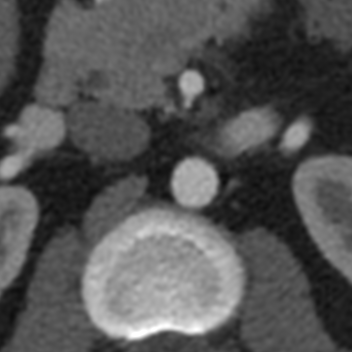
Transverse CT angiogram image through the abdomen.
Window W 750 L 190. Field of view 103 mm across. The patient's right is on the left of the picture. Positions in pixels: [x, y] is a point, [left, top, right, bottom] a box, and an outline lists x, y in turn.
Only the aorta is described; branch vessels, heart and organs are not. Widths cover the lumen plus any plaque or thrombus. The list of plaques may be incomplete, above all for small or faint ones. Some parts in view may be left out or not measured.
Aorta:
Abdominal aorta [173, 161, 214, 203]: unremarkable, 13 x 12 mm.
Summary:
Normal aorta here.